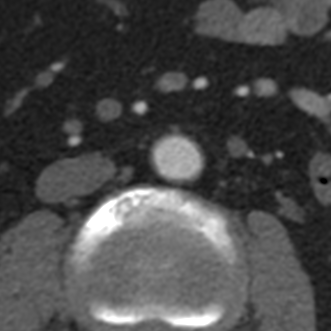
Axial CT angiogram image of the abdomen.
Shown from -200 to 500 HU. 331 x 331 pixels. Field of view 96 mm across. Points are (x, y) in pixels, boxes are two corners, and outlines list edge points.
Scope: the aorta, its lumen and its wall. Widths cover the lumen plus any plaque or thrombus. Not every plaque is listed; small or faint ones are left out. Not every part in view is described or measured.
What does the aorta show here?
Abdominal aorta: (156, 137)-(199, 176)
- finding: not aneurysmal, dissected or narrowed
- size: 13 x 12 mm